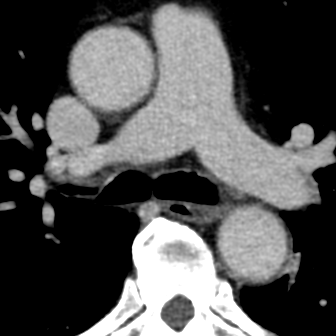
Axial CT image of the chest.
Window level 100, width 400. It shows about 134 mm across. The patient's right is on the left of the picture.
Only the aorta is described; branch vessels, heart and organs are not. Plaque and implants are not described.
Aortic parts shown: ascending aorta and descending aorta.
Summary:
Venous phase. Attenuation in the aorta is near 180 HU. No significant aortic disease.